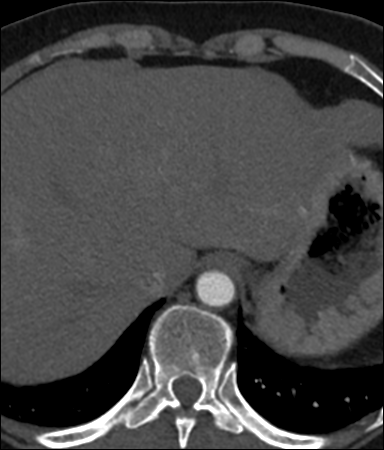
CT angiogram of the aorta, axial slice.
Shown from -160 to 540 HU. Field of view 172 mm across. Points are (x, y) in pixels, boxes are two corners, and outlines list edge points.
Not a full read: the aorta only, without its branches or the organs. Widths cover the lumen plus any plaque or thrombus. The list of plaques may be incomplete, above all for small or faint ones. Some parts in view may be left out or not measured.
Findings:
Aorta outline (206, 273) (219, 273) (230, 281) (233, 293) (227, 302) (210, 305) (201, 299) (198, 294) (198, 281): no aneurysm, dissection or stenosis, diameter about 16 mm.
Conclusion:
No aneurysm, dissection or stenosis here.